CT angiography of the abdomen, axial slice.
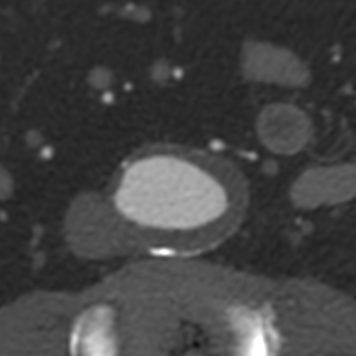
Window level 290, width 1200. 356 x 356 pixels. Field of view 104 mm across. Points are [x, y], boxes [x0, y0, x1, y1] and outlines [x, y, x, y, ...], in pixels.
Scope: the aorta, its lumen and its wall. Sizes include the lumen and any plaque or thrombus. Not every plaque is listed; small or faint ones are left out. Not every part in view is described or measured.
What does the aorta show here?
Abdominal aorta: [108, 143, 243, 260]
- finding: aneurysmal
- size: measuring 40 by 33 mm
- patent lumen: [157, 190]
- non-calcified wall material: [222, 173], near 30 HU
- wall calcification: [164, 251], on the posterior side